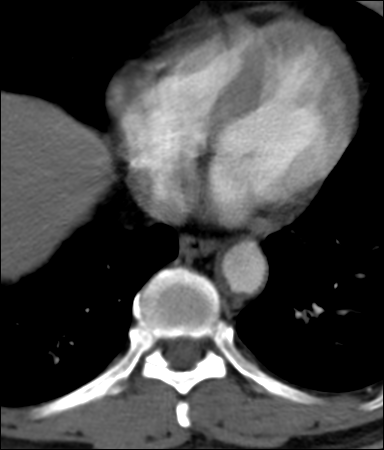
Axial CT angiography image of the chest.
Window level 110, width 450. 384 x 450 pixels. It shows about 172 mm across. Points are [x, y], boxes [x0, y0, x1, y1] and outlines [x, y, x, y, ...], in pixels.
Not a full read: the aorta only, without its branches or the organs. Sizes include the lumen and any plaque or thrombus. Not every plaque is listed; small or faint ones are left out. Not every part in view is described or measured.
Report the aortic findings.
[{"segment": "descending thoracic aorta", "location": "[215, 239, 264, 299]", "finding": "not aneurysmal, dissected or narrowed", "size": "measuring 28 by 22 mm", "contrast-filled lumen": "outline [247, 242, 257, 245, 264, 269, 260, 284, 253, 291, 235, 291, 225, 275, 224, 261, 228, 254, 234, 254, 235, 247], near 160 HU", "non-calcified plaque or thrombus": "outline [228, 245, 233, 245, 233, 248, 224, 257, 222, 270, 230, 288, 236, 293, 249, 294, 264, 284, 264, 289, 257, 296, 233, 299, 219, 288, 215, 280, 215, 256], on the right posterior side, near 20 HU"}]